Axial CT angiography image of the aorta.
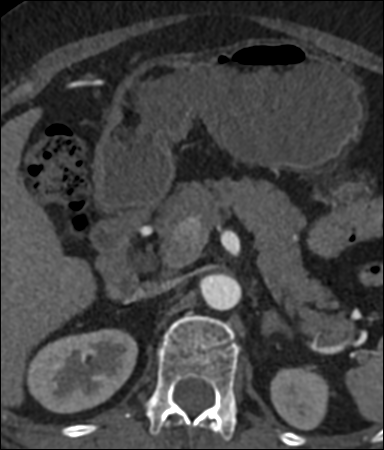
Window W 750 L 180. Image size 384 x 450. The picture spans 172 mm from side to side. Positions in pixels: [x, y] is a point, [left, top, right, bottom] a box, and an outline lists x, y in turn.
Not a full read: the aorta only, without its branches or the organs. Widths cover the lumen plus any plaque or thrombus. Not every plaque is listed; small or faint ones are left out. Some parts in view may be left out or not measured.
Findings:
Aorta [201, 275, 239, 308]: single lumen, without aneurysm or stenosis, measuring 18 by 15 mm. Patent lumen: near 360 HU.
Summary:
No aneurysm, dissection or stenosis here.